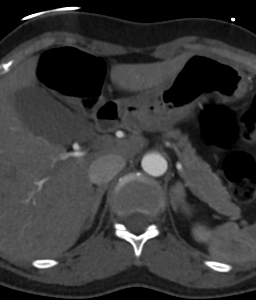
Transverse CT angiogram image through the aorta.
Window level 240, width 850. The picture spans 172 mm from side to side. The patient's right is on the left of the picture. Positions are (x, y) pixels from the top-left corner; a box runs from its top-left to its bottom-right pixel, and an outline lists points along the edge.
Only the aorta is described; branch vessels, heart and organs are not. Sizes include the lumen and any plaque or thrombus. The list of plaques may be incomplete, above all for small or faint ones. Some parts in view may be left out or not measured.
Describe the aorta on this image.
Aorta: outline (151, 153) (159, 154) (166, 162) (165, 170) (159, 175) (148, 173) (142, 166) (143, 158)
- finding: normal
- size: measuring 17 by 15 mm
- contrast-filled lumen: near 410 HU